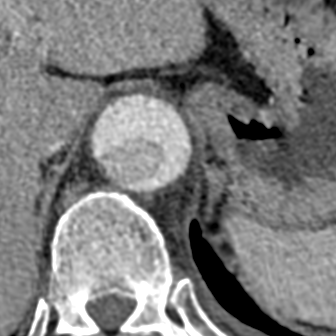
CT angiography of the chest, axial slice.
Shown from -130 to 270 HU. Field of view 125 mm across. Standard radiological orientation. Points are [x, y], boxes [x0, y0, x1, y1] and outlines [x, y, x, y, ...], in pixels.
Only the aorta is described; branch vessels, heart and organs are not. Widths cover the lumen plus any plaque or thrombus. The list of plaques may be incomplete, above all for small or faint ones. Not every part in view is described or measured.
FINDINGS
Descending aorta [93, 95, 190, 191]: dissection, with two lumens, measuring 37 by 34 mm. True lumen: outline [140, 142, 157, 149, 159, 164, 155, 164, 155, 170, 143, 180, 119, 183, 101, 161, 115, 151, 123, 152, 124, 147], on the right posterior side, near 130 HU. False lumen: [134, 120], around most of the circumference, about 180 HU.
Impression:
Dissection of the descending aorta.